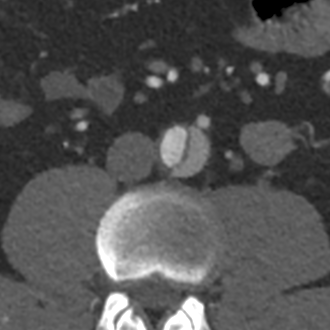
Axial CT angiogram image of the abdomen.
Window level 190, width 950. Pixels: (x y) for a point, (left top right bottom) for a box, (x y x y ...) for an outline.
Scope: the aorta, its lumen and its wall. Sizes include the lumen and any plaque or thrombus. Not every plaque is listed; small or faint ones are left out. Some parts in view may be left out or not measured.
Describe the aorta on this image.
Abdominal aorta: outline (175 126 198 129 208 146 205 160 191 174 175 174 160 157 160 143 165 131)
- finding: dissection, with two lumens
- true lumen: (173 145), on the right anterior side, about 370 HU
- false lumen: (189 166), along the left posterior wall, about 200 HU